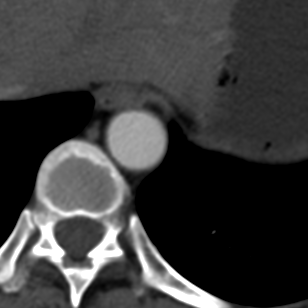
CT angiogram of the chest, axial slice.
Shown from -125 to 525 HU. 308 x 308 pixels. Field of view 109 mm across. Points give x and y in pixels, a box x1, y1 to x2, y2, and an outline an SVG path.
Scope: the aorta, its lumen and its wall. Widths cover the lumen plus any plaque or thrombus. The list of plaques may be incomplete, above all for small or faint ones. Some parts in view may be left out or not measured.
FINDINGS
Descending thoracic aorta x1=108 y1=112 x2=164 y2=168: unremarkable, 21 x 20 mm.
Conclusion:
Normal aorta here.